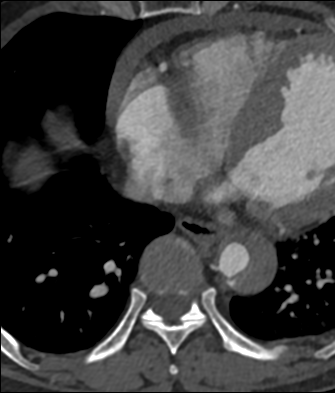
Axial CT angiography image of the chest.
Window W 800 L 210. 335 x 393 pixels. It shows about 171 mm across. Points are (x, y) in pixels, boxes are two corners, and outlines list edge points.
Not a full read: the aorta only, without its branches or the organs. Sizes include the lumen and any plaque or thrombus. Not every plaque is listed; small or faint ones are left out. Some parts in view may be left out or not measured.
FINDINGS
Descending thoracic aorta outline (240, 231) (262, 234) (270, 241) (277, 254) (277, 267) (273, 276) (266, 285) (257, 290) (236, 290) (227, 285) (215, 269) (216, 254) (220, 245) (231, 234): dissection, measuring 32 by 31 mm. True lumen: (234, 259), on the right side, near 320 HU. False lumen: (261, 264), around most of the circumference, near 80 HU.
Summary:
Dissection of the descending thoracic aorta.